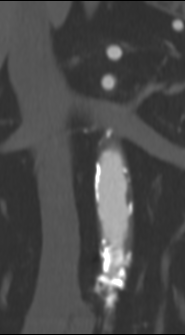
CT angiogram of the abdomen, coronal view.
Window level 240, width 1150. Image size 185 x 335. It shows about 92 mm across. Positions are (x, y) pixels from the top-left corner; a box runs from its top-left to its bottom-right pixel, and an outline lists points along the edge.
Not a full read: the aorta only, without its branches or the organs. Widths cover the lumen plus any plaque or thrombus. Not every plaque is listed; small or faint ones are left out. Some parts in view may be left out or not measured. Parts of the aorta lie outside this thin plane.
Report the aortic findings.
[{"segment": "abdominal aorta", "location": "(94, 130)-(132, 299)", "finding": "single lumen, without aneurysm or stenosis", "size": "up to about 18 mm wide on this picture", "lumen": "outline (109, 148) (119, 150) (124, 161) (128, 186) (125, 198) (131, 212) (124, 240) (125, 253) (122, 254) (120, 250) (115, 258) (112, 256) (111, 248) (104, 245) (106, 240) (102, 238) (102, 226) (97, 212) (103, 171) (97, 160) (100, 154)", "non-calcified wall material": "(113, 143); (127, 243)", "calcified plaque": "(98, 172); (104, 241); (118, 282); (120, 258)"}]